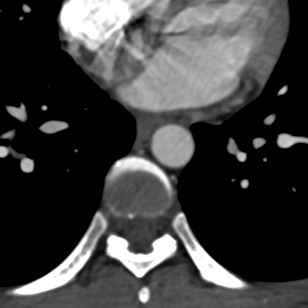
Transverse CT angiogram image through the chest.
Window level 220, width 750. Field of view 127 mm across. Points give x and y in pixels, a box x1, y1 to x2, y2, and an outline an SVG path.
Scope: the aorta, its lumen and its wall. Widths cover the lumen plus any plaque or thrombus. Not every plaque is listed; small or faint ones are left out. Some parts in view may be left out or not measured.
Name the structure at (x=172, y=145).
Lumen of the descending thoracic aorta.
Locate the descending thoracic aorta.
Outline M165 125L180 126L190 135L192 153L184 164L169 166L162 163L152 151V137Z.
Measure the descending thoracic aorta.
18 x 17 mm.
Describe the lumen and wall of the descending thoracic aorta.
Lumen: near 320 HU.
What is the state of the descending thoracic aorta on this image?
Unremarkable.